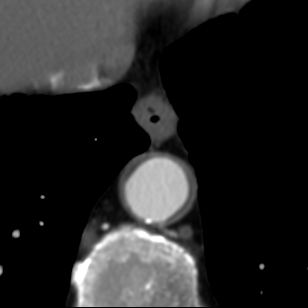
Axial CT angiography image of the aorta.
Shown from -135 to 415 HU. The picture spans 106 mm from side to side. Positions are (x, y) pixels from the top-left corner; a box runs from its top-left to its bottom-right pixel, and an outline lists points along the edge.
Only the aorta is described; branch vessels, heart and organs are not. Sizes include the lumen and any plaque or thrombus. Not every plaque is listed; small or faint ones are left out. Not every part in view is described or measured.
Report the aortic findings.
Aorta outline (154, 154) (166, 154) (179, 160) (188, 169) (193, 182) (188, 207) (179, 216) (166, 221) (144, 221) (132, 209) (126, 194) (126, 182) (132, 168): not aneurysmal, dissected or narrowed, about 24 mm across. Lumen: outline (154, 158) (164, 158) (176, 164) (186, 182) (184, 199) (162, 221) (139, 216) (132, 209) (126, 190) (130, 178). Non-calcified plaque or thrombus: outline (182, 166) (191, 176) (193, 194) (188, 207) (175, 216) (174, 212) (187, 195), on the left side. Calcified plaque: (148, 220), along the posterior wall.